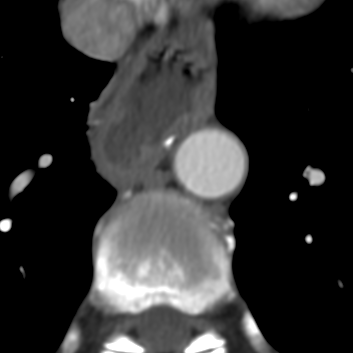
Transverse CT angiogram image through the chest.
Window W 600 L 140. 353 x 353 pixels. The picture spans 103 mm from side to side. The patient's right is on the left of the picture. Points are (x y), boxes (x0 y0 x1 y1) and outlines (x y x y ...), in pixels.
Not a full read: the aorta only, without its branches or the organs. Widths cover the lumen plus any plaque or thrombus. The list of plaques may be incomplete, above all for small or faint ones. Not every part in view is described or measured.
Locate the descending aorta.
(175 130 243 196).
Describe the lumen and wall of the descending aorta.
Patent lumen: near 280 HU.
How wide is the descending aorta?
About 20 mm across.
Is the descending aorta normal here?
No aneurysm, dissection or stenosis.